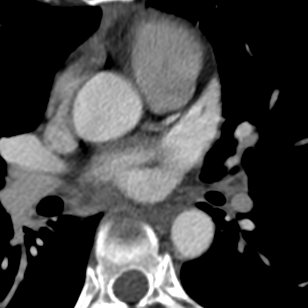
CT angiogram of the chest, axial slice.
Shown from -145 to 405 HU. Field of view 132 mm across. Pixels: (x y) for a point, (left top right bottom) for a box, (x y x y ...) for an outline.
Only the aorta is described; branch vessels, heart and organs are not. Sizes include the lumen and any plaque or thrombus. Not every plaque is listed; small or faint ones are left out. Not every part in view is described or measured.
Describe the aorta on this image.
Proximal ascending aorta outline (100 72 109 72 127 80 139 95 141 113 138 121 119 137 94 142 75 132 72 110 84 83): not aneurysmal, dissected or narrowed, about 28 mm wide, cut at a slant.
Descending aorta outline (184 211 201 211 213 224 210 242 193 257 181 257 172 240 173 221): single lumen, without aneurysm or stenosis, 21 x 18 mm. Lumen: about 260 HU.